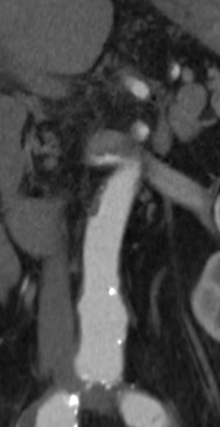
CT angiogram of the abdomen, coronal view.
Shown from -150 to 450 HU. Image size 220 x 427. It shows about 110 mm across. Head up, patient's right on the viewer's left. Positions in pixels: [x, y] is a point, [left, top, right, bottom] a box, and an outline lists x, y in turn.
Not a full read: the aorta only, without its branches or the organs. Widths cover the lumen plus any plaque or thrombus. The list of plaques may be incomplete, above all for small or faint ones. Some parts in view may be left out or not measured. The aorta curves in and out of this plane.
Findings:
Abdominal aorta outline [115, 159, 138, 161, 139, 164, 117, 253, 118, 292, 126, 313, 125, 337, 121, 344, 122, 365, 119, 380, 87, 385, 77, 376, 75, 368, 81, 342, 78, 305, 84, 289, 84, 241, 92, 217, 88, 211, 99, 189, 122, 165]: not aneurysmal, dissected or narrowed, up to about 23 mm wide on this picture. Non-calcified plaque or thrombus: outline [96, 199, 99, 200, 98, 210, 95, 215, 90, 215, 88, 211]. Wall calcification: [111, 291]; [119, 341].
Summary:
No aneurysm, dissection or stenosis here. Atherosclerosis, with calcified plaque and non-calcified plaque or thrombus.